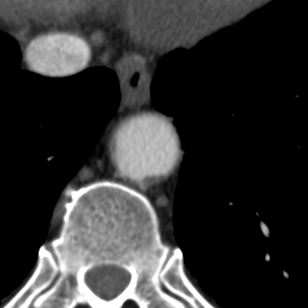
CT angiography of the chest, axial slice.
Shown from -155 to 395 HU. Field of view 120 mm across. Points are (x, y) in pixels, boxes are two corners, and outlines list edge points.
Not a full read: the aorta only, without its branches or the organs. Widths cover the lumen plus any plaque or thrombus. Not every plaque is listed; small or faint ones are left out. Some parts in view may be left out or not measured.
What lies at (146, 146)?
Contrast-filled lumen of the descending thoracic aorta.
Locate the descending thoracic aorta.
(115, 115)-(178, 179).
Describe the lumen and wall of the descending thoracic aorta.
Contrast-filled lumen: near 240 HU.
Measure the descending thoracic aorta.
Measuring 26 by 25 mm.
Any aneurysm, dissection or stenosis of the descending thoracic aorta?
Not aneurysmal, dissected or narrowed.